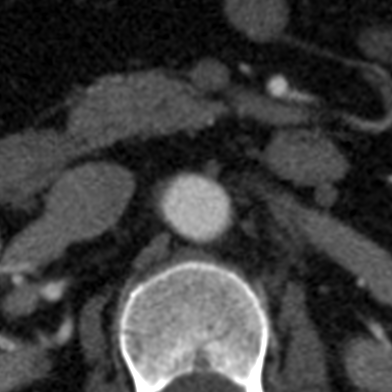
Axial CT angiography image of the abdomen.
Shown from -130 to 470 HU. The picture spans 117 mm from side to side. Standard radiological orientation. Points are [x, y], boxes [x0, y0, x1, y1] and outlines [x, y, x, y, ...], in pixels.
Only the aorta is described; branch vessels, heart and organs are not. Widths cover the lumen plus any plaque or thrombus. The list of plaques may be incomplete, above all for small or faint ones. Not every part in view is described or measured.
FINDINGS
Abdominal aorta outline [173, 177, 202, 177, 225, 194, 227, 219, 213, 237, 190, 237, 165, 216, 161, 189]: no aneurysm, dissection or stenosis, 22 x 18 mm.
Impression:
No aneurysm, dissection or stenosis here.